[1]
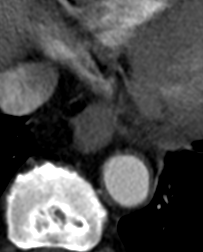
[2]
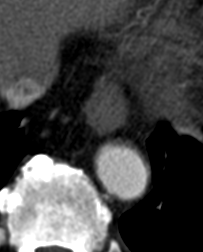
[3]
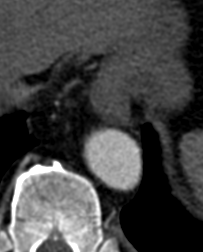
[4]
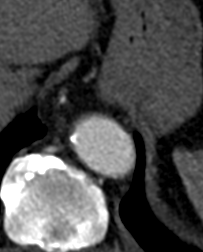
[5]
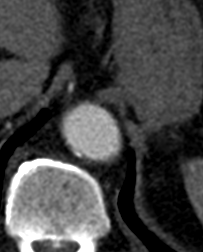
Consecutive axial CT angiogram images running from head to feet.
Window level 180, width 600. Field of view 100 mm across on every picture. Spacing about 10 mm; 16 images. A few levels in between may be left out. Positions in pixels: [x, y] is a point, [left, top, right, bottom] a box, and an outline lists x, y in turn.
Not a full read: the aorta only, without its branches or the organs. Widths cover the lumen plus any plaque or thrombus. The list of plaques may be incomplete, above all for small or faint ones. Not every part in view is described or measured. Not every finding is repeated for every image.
Image 5. Aorta [64, 106, 118, 158]: single lumen, without aneurysm or stenosis, about 25 mm wide, cut at a slant.
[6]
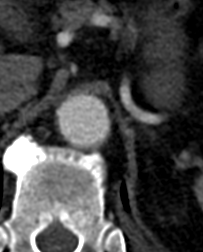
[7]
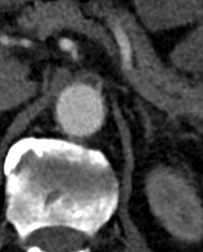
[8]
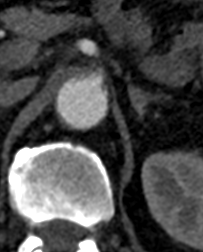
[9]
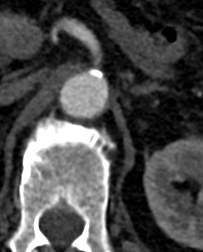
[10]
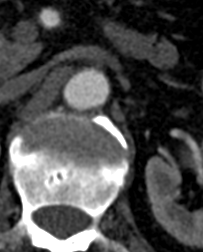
Image 9. Abdominal aorta [61, 73, 107, 117]: single lumen, without aneurysm or stenosis, 24 x 21 mm. Wall calcification: [99, 74], on the left anterior side.
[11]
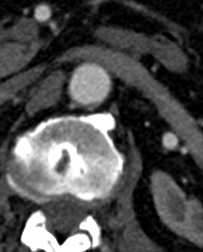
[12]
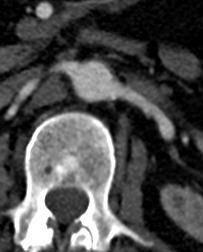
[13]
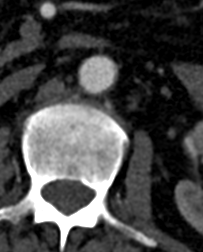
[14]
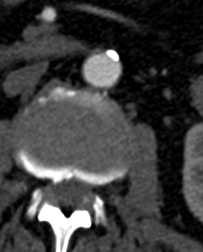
Image 13. Abdominal aorta [81, 58, 114, 91]: no aneurysm, dissection or stenosis, diameter about 17 mm.
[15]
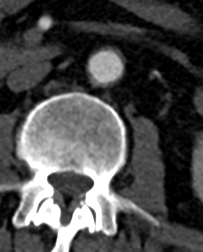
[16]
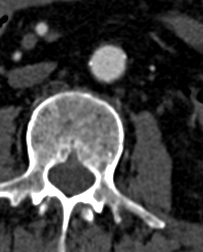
Image 16. Abdominal aorta [91, 47, 123, 80]: not aneurysmal, dissected or narrowed, measuring 18 by 16 mm.
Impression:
No aneurysm, dissection or stenosis on these images. Atherosclerosis, with calcified plaque and non-calcified plaque or thrombus.